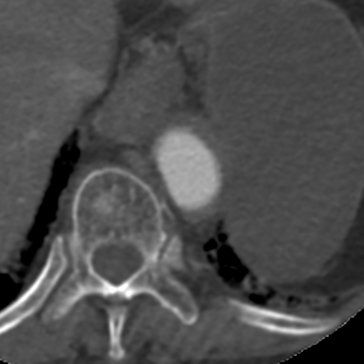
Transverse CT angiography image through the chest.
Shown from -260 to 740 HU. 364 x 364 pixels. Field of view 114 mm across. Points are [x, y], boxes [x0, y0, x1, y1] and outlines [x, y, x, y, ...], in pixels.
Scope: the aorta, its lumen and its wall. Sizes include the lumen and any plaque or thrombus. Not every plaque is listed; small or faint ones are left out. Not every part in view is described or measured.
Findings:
Descending thoracic aorta [157, 112, 228, 219]: not aneurysmal, dissected or narrowed, about 22 mm wide, cut at a slant. Lumen: outline [174, 129, 196, 135, 211, 151, 218, 166, 218, 189, 209, 202, 196, 209, 185, 209, 174, 200, 159, 170, 160, 139], near 390 HU. Non-calcified wall material: [199, 125], on the left anterior side, near 70 HU.
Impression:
No aneurysm, dissection or stenosis here. Atherosclerosis, with non-calcified plaque or thrombus.